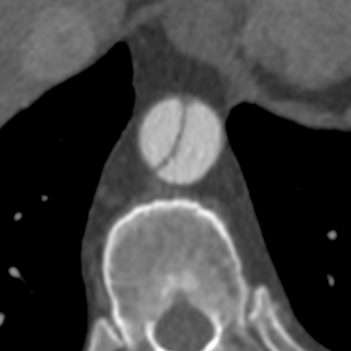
CT angiography of the aorta, axial slice.
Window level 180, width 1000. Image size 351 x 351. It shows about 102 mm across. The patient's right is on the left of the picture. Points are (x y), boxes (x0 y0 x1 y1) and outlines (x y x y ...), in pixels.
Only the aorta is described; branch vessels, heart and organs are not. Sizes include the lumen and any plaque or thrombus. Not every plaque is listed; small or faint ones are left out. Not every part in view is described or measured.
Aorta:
Aorta (140 99 222 183): dissection, about 25 mm across. True lumen: (162 128), on the right anterior side, about 400 HU. False lumen: outline (204 105 217 115 222 127 222 145 215 162 196 181 168 183 159 173 184 136 188 109), on the left posterior side, about 400 HU.
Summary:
Dissection of the aorta.